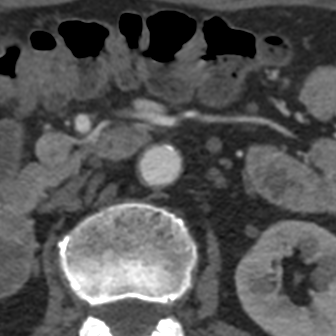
CT angiography of the abdomen, axial slice.
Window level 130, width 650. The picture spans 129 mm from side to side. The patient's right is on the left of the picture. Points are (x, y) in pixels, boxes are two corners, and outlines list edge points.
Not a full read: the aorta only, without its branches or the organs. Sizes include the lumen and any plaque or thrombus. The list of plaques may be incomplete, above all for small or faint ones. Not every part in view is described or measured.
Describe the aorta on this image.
Abdominal aorta: (142, 143)-(179, 182)
- finding: single lumen, without aneurysm or stenosis
- size: measuring 17 by 14 mm